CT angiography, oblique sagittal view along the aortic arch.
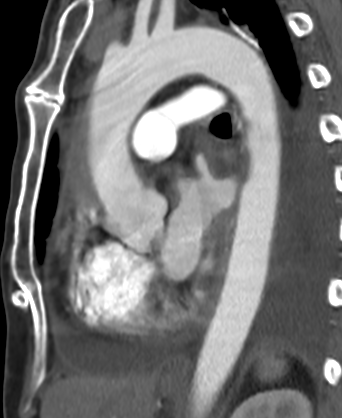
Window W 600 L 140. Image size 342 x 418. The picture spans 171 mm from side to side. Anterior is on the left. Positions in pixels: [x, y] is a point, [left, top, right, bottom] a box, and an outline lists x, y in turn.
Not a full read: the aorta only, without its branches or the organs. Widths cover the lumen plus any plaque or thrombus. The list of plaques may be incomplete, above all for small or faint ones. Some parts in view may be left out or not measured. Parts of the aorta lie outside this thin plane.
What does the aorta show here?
Aorta from the ascending part to the descending thoracic part [88, 20, 278, 402]: normal, up to about 28 mm wide on this picture.